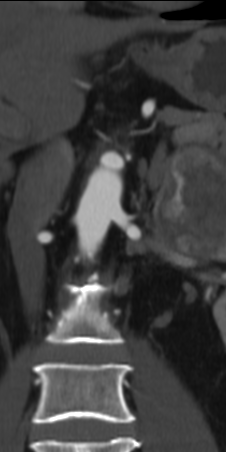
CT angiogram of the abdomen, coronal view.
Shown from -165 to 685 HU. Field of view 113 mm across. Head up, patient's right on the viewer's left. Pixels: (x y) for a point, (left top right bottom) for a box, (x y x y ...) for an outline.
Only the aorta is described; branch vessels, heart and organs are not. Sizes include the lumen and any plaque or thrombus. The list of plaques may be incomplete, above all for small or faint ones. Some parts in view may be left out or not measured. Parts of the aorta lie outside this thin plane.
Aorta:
Abdominal aorta (75 153 123 255): single lumen, without aneurysm or stenosis, up to about 19 mm wide on this picture.
Conclusion:
No aneurysm, dissection or stenosis here.